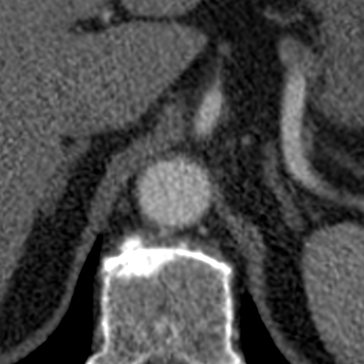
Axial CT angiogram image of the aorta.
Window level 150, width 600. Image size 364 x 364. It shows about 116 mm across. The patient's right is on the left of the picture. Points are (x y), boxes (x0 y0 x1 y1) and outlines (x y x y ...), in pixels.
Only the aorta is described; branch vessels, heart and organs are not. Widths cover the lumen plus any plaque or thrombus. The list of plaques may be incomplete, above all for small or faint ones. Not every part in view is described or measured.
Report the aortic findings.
Aorta (141 161 208 223): not aneurysmal, dissected or narrowed, about 21 mm across. Patent lumen: about 210 HU.